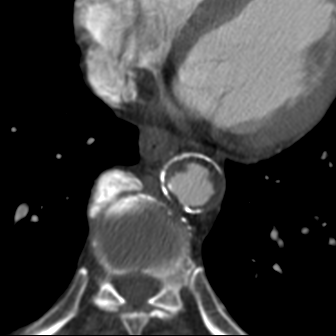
Transverse CT angiography image through the chest.
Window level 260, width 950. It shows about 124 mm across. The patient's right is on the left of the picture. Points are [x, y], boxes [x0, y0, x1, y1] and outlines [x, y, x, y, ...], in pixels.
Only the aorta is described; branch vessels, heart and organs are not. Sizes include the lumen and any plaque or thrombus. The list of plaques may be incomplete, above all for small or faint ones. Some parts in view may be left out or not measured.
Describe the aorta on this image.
[{"segment": "descending aorta", "location": "outline [184, 151, 206, 154, 218, 164, 223, 175, 223, 193, 214, 208, 188, 212, 171, 202, 160, 189, 162, 166, 174, 154]", "finding": "non-enhancing thickening of the wall that narrows the lumen", "size": "diameter about 23 mm", "contrast-filled lumen": "outline [189, 164, 207, 170, 205, 179, 210, 184, 211, 192, 201, 204, 180, 202, 172, 191, 172, 178, 186, 173], 40% of the cross-section, about 340 HU", "wall thickening": "[214, 177], on the left anterior side, about 10 HU", "wall calcification": "[162, 176], on the right side; [164, 190], on the right side; [187, 209], on the posterior side"}]